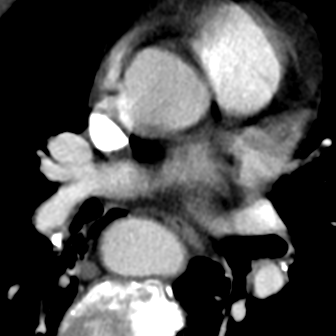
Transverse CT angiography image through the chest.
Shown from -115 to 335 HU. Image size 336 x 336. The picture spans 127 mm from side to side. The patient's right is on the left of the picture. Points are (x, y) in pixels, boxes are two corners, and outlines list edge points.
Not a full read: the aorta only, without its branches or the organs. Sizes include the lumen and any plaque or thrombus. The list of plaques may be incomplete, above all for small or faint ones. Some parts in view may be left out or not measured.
FINDINGS
Ascending aorta (122, 49)-(208, 129): single lumen, without dissection or stenosis; this cut does not show the true width, about 26 mm wide, cut at a slant.
Descending thoracic aorta (102, 217)-(183, 275): no aneurysm, dissection or stenosis, about 22 mm wide, cut at a slant.
Summary:
No dissection or stenosis here.